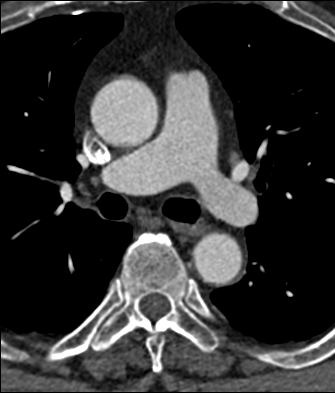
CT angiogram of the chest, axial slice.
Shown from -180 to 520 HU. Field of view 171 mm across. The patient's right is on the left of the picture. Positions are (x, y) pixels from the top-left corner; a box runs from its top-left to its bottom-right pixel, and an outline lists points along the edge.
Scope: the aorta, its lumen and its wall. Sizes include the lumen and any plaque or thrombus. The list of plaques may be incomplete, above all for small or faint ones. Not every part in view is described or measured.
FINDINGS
Ascending aorta (92, 79)-(156, 144): not aneurysmal, dissected or narrowed, about 34 mm across.
Descending aorta (194, 234)-(240, 282): not aneurysmal, dissected or narrowed, measuring 26 by 24 mm.
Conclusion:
No aneurysm, dissection or stenosis here.